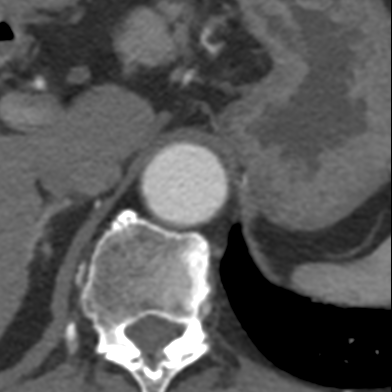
Transverse CT angiogram image through the aorta.
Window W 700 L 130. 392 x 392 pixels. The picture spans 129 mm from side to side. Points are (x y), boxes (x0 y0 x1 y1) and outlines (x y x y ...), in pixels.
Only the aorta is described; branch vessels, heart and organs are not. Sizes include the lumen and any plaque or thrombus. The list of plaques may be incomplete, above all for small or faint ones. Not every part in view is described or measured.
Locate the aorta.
(145 146 224 220).
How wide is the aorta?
Diameter about 26 mm.
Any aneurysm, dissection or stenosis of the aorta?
Not aneurysmal, dissected or narrowed.
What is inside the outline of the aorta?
Contrast-filled lumen: near 290 HU.